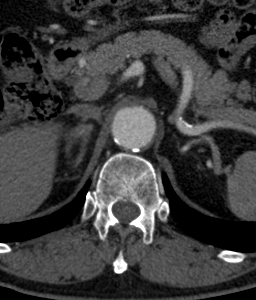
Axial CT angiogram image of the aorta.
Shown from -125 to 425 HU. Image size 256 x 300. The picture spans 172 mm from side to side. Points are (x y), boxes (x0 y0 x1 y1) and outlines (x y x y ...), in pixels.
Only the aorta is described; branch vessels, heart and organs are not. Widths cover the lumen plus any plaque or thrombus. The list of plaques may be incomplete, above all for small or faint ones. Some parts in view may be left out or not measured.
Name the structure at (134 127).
Patent lumen of the aorta.
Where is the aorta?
(112 107 154 151).
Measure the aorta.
Diameter about 29 mm.
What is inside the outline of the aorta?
Patent lumen: about 220 HU. Calcified plaque: (116 140), along the right posterior wall; (135 150), on the posterior side.
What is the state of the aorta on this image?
Mildly dilated; no dissection or stenosis.